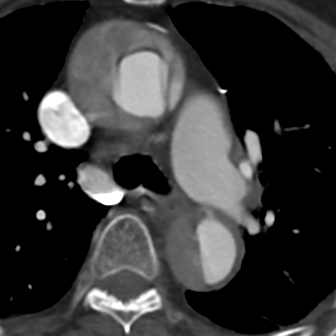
Transverse CT angiography image through the chest.
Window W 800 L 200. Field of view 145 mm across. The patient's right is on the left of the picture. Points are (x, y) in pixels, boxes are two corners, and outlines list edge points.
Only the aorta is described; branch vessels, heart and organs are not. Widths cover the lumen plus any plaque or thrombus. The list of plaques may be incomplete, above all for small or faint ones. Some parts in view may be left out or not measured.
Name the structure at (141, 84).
True lumen of the ascending aorta.
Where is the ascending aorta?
(72, 24)-(178, 124).
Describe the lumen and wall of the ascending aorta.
True lumen: (141, 84), on the left posterior side, near 390 HU. False lumen: (98, 59), around most of the circumference, near 130 HU.
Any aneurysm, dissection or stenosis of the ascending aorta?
Dissection.
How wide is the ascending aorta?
About 46 mm across.
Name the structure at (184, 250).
False lumen of the descending aorta.
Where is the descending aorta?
(169, 219)-(234, 285).
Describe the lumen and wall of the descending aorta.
True lumen: outline (204, 219) (214, 219) (222, 223) (234, 240) (233, 264) (230, 270) (214, 283) (206, 283) (203, 277) (203, 269) (199, 263) (200, 244) (195, 238) (197, 226), along the left wall. False lumen: (184, 250), on the right side, near 110 HU.
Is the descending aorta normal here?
Dissection.
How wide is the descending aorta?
Diameter about 29 mm.
Stanford type A dissection, since it involves the ascending aorta.